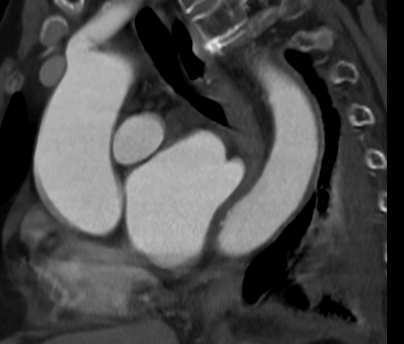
Oblique sagittal (candy-cane) CT angiography reformat of the thoracic aorta.
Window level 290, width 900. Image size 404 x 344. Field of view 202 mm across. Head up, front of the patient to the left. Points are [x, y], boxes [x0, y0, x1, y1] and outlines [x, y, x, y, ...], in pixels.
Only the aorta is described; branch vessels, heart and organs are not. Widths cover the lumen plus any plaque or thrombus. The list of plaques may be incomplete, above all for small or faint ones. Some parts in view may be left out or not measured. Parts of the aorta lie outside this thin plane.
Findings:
Ascending aorta [34, 52, 131, 215]: borderline in width, below aneurysm size; no dissection or stenosis, up to about 38 mm wide on this picture.
Descending aorta outline [268, 69, 287, 78, 306, 99, 314, 119, 317, 149, 311, 174, 290, 214, 263, 243, 242, 253, 230, 253, 221, 249, 219, 241, 223, 211, 232, 209, 253, 190, 262, 177, 275, 143, 275, 111, 268, 110, 263, 97, 270, 95, 263, 77]: no aneurysm, dissection or stenosis, up to about 22 mm wide on this picture. Non-calcified plaque or thrombus: [270, 107], near 120 HU.
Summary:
Borderline calibre of the ascending aorta. Atherosclerosis, with non-calcified plaque or thrombus.